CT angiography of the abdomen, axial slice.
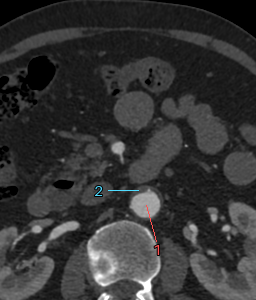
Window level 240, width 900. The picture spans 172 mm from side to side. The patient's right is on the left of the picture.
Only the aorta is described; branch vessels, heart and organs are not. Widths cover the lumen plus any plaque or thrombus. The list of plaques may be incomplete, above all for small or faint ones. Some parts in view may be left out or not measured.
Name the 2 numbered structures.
1. Contrast-filled lumen of the abdominal aorta.
2. Non-calcified plaque or thrombus in the abdominal aorta.
No aneurysm, dissection or stenosis here. Atherosclerosis, with non-calcified plaque or thrombus.